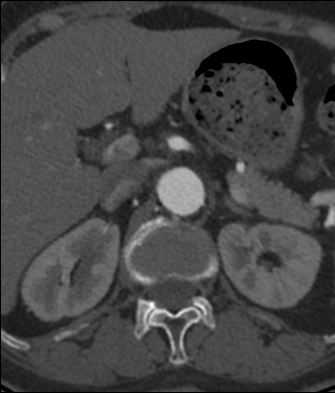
Transverse CT angiogram image through the abdomen.
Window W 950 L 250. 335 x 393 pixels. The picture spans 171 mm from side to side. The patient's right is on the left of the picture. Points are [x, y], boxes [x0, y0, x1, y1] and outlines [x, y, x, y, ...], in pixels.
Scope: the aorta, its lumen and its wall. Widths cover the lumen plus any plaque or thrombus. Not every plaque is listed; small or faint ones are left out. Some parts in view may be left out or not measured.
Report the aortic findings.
[{"segment": "abdominal aorta", "location": "[159, 169, 202, 214]", "finding": "not aneurysmal, dissected or narrowed", "size": "24 x 22 mm", "patent lumen": "about 410 HU"}]